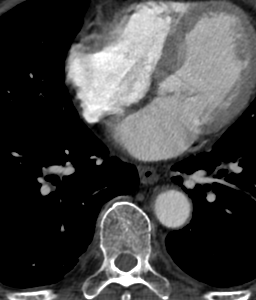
Axial CT angiogram image of the chest.
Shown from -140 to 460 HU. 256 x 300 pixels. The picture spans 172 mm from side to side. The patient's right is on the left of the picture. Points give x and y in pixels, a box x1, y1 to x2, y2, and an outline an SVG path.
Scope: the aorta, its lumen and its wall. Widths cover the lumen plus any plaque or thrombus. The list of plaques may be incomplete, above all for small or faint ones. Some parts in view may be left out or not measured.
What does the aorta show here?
Descending aorta: x1=155 y1=190 x2=189 y2=226
- finding: no aneurysm, dissection or stenosis
- size: measuring 25 by 23 mm